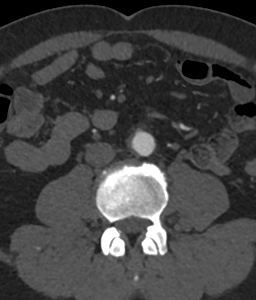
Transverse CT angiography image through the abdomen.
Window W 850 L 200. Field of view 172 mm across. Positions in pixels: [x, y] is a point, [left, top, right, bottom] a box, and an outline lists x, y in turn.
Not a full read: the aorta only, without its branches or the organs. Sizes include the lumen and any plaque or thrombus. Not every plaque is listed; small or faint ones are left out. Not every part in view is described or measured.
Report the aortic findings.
Abdominal aorta [127, 131, 153, 155]: single lumen, without aneurysm or stenosis, 19 x 16 mm. Contrast-filled lumen: outline [137, 132, 145, 132, 153, 139, 153, 148, 147, 155, 141, 155, 132, 146, 133, 138], about 350 HU. Non-calcified plaque or thrombus: [130, 138], on the right side.